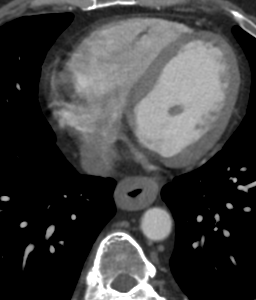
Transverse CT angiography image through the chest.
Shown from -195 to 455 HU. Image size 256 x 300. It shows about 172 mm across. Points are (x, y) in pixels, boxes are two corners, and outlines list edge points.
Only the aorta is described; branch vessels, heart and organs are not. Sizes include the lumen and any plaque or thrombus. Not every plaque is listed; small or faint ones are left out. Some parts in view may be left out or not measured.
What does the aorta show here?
Descending aorta (142, 208)-(170, 239): not aneurysmal, dissected or narrowed, about 21 mm across.